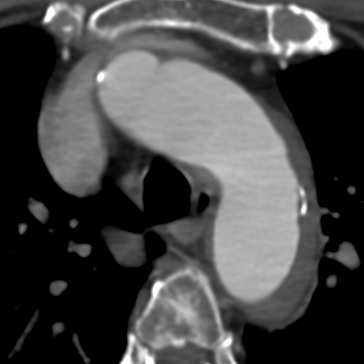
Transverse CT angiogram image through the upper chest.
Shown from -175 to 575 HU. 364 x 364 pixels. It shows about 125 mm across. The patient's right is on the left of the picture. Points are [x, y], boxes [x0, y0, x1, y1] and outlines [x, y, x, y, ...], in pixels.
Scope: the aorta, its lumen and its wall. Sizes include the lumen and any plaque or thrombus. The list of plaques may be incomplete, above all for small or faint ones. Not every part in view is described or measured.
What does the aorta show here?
Aortic arch: outline [126, 51, 146, 51, 163, 63, 189, 61, 216, 73, 281, 114, 298, 135, 312, 180, 318, 250, 300, 300, 283, 317, 259, 319, 226, 298, 212, 282, 208, 231, 223, 198, 219, 180, 204, 167, 130, 136, 106, 114, 99, 78]
- finding: wall partly thickened by non-enhancing material
- size: cut lengthwise, about 37 mm wide
- lumen: near 320 HU
- wall thickening: outline [213, 271, 218, 273, 231, 294, 230, 298, 226, 298, 212, 282]; outline [263, 105, 281, 114, 292, 125, 306, 151, 318, 227, 318, 250, 308, 284, 300, 300, 275, 321, 251, 315, 237, 300, 251, 303, 263, 299, 290, 272, 299, 241, 299, 222, 307, 220, 307, 196, 290, 165, 286, 145, 264, 114]
- calcified plaque: [303, 209]